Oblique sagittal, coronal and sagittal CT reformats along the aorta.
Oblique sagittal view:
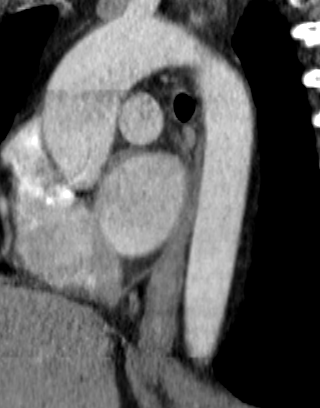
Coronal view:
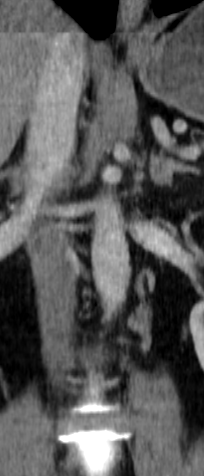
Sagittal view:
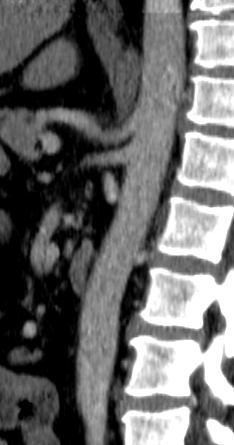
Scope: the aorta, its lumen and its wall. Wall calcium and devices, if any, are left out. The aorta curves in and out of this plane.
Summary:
This is an arterial-phase CT angiogram. Attenuation in the aorta is near 130 HU. Normal aorta of an adult under 30.